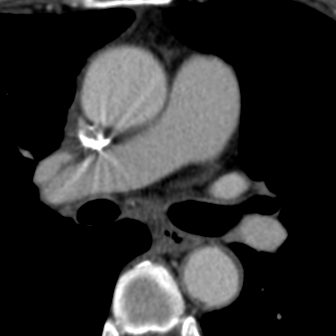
Transverse CT angiogram image through the chest.
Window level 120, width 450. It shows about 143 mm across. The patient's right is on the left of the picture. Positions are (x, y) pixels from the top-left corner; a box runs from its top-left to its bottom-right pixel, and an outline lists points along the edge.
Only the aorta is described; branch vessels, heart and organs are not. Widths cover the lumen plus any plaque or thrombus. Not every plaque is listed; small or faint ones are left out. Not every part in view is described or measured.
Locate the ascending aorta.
(82, 48)-(166, 130).
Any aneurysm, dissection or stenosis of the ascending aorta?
Slightly wide (borderline), with no dissection or stenosis.
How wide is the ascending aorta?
About 36 mm across.
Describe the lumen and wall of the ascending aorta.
Patent lumen: about 180 HU.
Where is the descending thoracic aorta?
(181, 246)-(243, 308).
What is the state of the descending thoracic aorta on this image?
No aneurysm, dissection or stenosis.
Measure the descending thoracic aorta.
28 x 27 mm.
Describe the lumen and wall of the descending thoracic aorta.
Patent lumen: outline (216, 246) (230, 258) (237, 270) (237, 290) (224, 303) (208, 306) (187, 290) (184, 268) (195, 251).